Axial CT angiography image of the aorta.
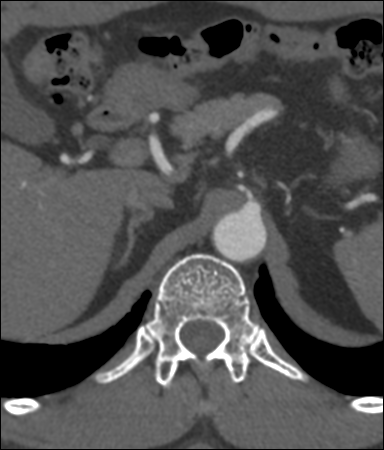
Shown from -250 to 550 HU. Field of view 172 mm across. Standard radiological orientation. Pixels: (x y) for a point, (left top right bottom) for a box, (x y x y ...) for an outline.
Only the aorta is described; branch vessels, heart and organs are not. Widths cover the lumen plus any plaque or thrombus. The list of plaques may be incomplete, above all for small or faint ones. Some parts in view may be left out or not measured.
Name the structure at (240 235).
Contrast-filled lumen of the aorta.
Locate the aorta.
(213 210 266 260).
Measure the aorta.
24 x 23 mm.
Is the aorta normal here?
Single lumen, without aneurysm or stenosis.
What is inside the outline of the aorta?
Contrast-filled lumen: near 300 HU.